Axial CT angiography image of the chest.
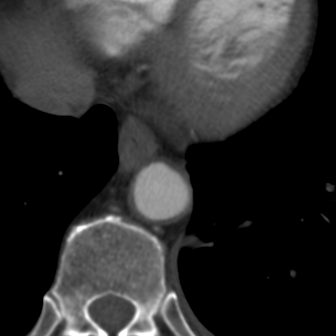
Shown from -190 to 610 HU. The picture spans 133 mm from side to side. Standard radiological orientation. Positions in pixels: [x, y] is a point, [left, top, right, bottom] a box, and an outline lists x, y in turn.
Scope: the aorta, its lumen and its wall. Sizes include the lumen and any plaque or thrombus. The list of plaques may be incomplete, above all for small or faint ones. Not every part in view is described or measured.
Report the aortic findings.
Descending aorta: outline [159, 160, 179, 161, 188, 168, 191, 175, 190, 209, 171, 223, 159, 223, 140, 216, 131, 200, 131, 183, 138, 170]
- finding: no aneurysm, dissection or stenosis
- size: measuring 26 by 24 mm
- lumen: outline [152, 163, 161, 163, 176, 173, 185, 184, 188, 199, 173, 216, 150, 218, 138, 209, 135, 201, 137, 178]
- non-calcified wall material: outline [162, 160, 176, 160, 188, 168, 191, 175, 190, 192, 182, 178, 162, 164], on the left anterior side; outline [189, 199, 190, 209, 183, 216, 171, 223, 157, 221, 173, 217], along the left posterior wall